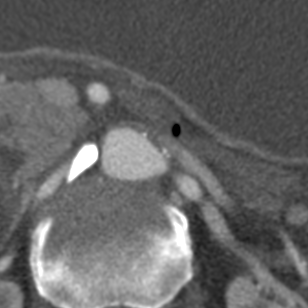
Transverse CT angiogram image through the abdomen.
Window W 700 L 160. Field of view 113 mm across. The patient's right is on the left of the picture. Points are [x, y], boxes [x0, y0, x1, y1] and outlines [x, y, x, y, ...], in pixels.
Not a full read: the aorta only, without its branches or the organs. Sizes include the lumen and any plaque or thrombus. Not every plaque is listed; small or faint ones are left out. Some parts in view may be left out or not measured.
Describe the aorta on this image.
[{"segment": "abdominal aorta", "location": "[89, 124, 168, 180]", "finding": "single lumen, without aneurysm or stenosis", "size": "about 20 mm wide, cut at a slant", "lumen": "[129, 155], about 290 HU", "non-calcified plaque or thrombus": "[137, 129], on the anterior side, about 90 HU"}]